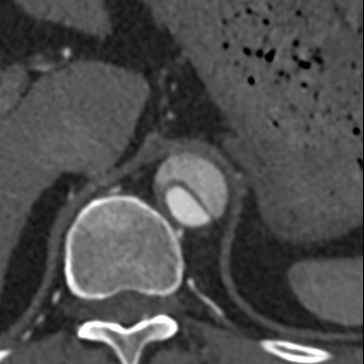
Transverse CT angiogram image through the aorta.
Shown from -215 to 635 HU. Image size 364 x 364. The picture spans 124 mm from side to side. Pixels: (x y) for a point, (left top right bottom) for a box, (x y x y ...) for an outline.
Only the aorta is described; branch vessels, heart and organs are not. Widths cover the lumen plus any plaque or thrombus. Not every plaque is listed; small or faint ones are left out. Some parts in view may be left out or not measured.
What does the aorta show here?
[{"segment": "aorta", "location": "outline (172 155 198 157 208 161 222 175 226 187 222 210 204 224 182 224 170 212 166 190 158 181 158 171)", "finding": "dissection, with two lumens", "size": "26 x 21 mm", "true lumen": "outline (172 186 184 188 202 206 209 217 204 224 182 224 174 216 176 212 166 203 166 190), on the posterior side", "false lumen": "(203 179), on the left anterior side, about 270 HU"}]